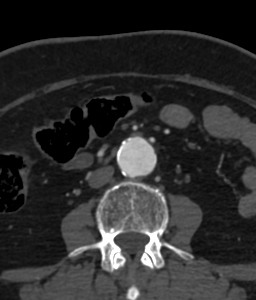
Transverse CT angiogram image through the abdomen.
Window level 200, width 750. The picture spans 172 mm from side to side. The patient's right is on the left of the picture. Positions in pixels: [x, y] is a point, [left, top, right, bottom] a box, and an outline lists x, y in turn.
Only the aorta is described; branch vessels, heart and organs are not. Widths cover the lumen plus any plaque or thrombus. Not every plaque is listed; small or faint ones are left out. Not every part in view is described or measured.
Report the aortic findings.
Abdominal aorta outline [134, 137, 142, 138, 151, 146, 156, 155, 156, 164, 146, 174, 125, 177, 121, 173, 121, 168, 117, 163, 117, 153, 124, 141]: wider than usual, 27 x 27 mm. Patent lumen: near 350 HU. Calcified plaque: [119, 152], on the right anterior side; [124, 173], along the right posterior wall.